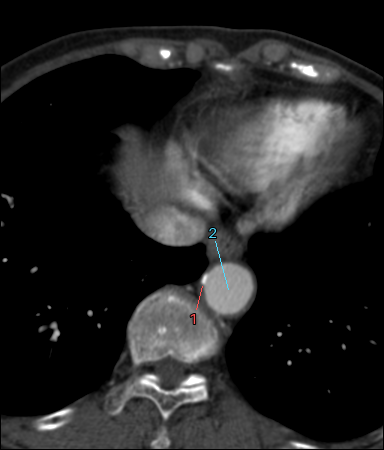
Axial CT angiography image of the chest.
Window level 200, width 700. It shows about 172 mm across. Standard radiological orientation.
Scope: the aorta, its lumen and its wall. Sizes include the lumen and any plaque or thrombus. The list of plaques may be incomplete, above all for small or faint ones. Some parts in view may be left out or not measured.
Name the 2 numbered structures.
1. Calcified plaque in the descending aorta.
2. Patent lumen of the descending aorta.
No aneurysm, dissection or stenosis here. Atherosclerosis, with aortic wall calcification.